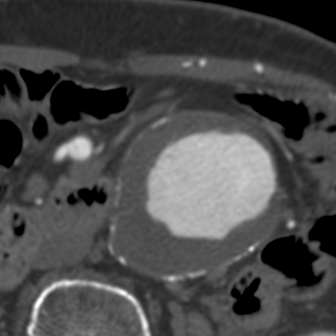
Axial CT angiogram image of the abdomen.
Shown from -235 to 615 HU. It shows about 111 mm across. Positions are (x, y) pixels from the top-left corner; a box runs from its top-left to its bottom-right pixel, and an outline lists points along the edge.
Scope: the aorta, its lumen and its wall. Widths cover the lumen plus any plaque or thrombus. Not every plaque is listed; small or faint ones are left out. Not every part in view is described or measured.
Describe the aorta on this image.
Abdominal aorta: (110, 106)-(279, 285)
- finding: aneurysm
- size: 64 x 52 mm
- lumen: (208, 183)
- non-calcified plaque or thrombus: (151, 246), about 30 HU